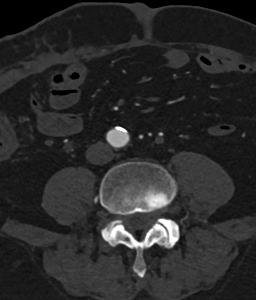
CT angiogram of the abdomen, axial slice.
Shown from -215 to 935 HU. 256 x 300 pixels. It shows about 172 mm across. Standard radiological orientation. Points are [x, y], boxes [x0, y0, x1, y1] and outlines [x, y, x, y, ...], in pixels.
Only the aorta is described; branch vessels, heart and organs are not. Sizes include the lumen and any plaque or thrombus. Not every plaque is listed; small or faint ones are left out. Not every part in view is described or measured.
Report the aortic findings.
Abdominal aorta [107, 127, 128, 146]: single lumen, without aneurysm or stenosis, 15 x 13 mm. Calcified plaque: [121, 129], on the left anterior side.